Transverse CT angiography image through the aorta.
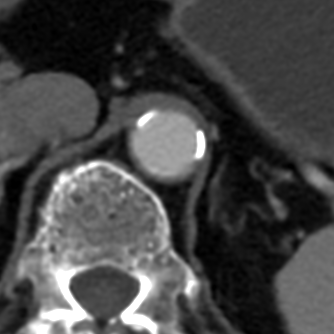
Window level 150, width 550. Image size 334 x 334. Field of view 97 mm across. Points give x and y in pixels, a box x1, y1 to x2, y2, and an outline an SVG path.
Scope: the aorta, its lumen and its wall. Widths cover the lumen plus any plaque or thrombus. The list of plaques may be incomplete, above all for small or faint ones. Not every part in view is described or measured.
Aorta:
Aorta x1=130 y1=108 x2=205 y2=178: not aneurysmal, dissected or narrowed, measuring 23 by 21 mm. Lumen: outline M163 110H176L194 126L193 157L188 169H153L139 162L132 152L130 134L135 127H142Z, near 220 HU. Wall calcification: (x=143, y=120), along the right anterior wall; (x=201, y=145), along the left wall.
Conclusion:
No aneurysm, dissection or stenosis here. Atherosclerosis, with aortic wall calcification.